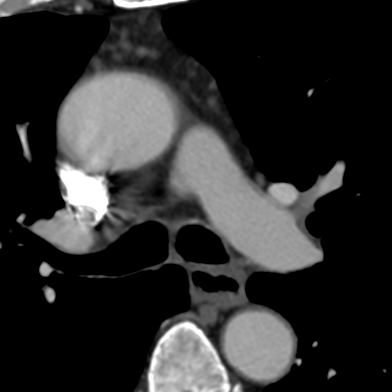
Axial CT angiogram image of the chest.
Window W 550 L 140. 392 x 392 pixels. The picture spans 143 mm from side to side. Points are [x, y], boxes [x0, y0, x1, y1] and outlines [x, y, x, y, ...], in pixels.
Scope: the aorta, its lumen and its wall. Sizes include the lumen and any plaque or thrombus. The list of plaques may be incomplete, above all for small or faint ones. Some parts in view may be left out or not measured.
FINDINGS
Ascending aorta [60, 75, 172, 170]: borderline calibre; not dissected or narrowed, diameter about 37 mm.
Descending thoracic aorta [221, 305, 290, 378]: not aneurysmal, dissected or narrowed, 27 x 24 mm. Non-calcified plaque or thrombus: [263, 309], on the anterior side, near 50 HU.
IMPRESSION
Borderline calibre of the ascending aorta. Atherosclerosis, with non-calcified plaque or thrombus.